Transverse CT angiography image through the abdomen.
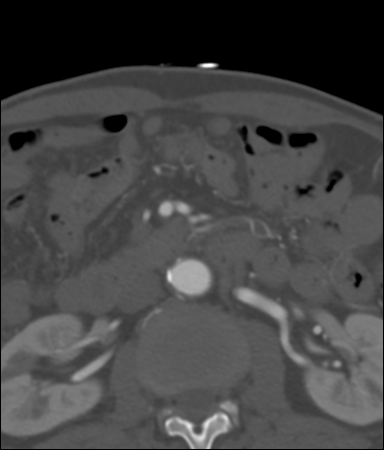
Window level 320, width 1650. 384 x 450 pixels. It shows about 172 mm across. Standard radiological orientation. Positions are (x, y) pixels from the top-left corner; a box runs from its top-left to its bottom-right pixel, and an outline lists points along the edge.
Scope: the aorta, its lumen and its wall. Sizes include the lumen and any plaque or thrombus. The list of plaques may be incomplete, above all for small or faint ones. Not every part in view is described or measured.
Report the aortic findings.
Abdominal aorta (162, 258)-(210, 294): no aneurysm, dissection or stenosis, short axis about 16 mm (oblique cut). Wall calcification: (169, 277), on the right side.